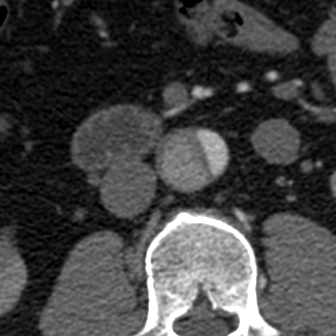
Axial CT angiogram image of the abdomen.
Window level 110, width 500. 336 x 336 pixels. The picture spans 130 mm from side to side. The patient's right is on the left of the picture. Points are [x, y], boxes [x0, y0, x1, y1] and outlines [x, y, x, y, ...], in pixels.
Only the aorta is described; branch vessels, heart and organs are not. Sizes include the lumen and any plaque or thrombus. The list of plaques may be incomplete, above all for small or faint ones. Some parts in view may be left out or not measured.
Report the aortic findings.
Abdominal aorta: [157, 129, 227, 189]
- finding: dissection
- size: 28 x 23 mm
- true lumen: [215, 150], along the left wall
- false lumen: [171, 161], on the right posterior side, about 110 HU
- non-calcified wall material: outline [169, 135, 173, 140, 167, 143, 169, 148, 163, 152, 163, 163, 158, 167, 157, 152], along the right wall; outline [180, 129, 194, 129, 194, 138, 200, 142, 208, 164, 206, 170, 196, 158, 200, 154, 192, 149, 192, 144, 186, 143, 187, 137, 175, 134], on the anterior side